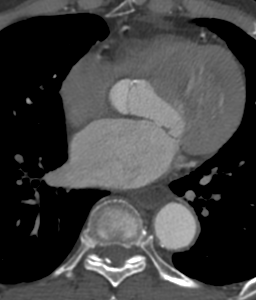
CT angiography of the chest, axial slice.
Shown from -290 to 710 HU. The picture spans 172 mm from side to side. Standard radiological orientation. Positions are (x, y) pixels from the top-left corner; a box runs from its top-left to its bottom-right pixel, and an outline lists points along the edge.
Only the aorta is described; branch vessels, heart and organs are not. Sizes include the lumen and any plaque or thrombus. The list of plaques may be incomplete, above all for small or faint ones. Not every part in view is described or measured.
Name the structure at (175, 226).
Contrast-filled lumen of the descending thoracic aorta.
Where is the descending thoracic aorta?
(155, 204)-(194, 247).
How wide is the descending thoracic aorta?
About 29 mm across.
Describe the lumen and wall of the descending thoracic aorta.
Contrast-filled lumen: about 380 HU.
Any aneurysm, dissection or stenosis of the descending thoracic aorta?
No aneurysm, dissection or stenosis.